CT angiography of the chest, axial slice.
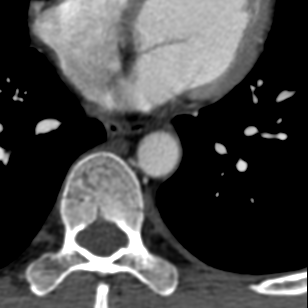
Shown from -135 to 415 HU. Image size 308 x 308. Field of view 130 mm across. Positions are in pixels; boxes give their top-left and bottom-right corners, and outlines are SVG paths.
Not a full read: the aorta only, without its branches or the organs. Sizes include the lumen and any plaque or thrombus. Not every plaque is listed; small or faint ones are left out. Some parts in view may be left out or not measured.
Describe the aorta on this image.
Descending thoracic aorta: x1=139 y1=134 x2=177 y2=174
- finding: unremarkable
- size: about 17 mm across